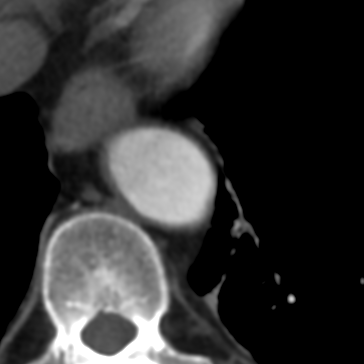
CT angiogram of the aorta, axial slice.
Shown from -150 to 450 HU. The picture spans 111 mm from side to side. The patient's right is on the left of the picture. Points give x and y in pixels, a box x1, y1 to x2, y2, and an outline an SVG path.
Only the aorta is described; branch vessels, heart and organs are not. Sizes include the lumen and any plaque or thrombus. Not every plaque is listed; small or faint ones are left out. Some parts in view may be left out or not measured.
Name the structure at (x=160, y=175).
Contrast-filled lumen of the aorta.
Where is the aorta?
Outline M134 128L176 132L201 154L210 172V192L194 219L178 224L156 221L139 215L121 197L110 173V141Z.
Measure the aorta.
About 26 mm wide, cut at a slant.
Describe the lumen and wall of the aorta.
Contrast-filled lumen: near 280 HU.
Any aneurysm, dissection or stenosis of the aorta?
No aneurysm, dissection or stenosis.